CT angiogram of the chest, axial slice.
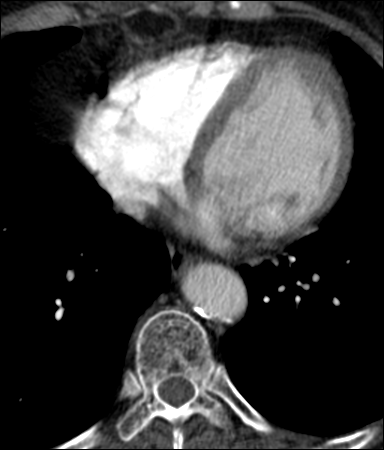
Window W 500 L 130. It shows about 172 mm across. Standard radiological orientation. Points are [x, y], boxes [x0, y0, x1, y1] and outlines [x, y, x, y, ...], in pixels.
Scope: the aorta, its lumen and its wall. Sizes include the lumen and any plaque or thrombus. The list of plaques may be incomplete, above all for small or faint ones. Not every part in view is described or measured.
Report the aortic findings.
Descending thoracic aorta [182, 266, 245, 324]: single lumen, without aneurysm or stenosis, short axis about 24 mm (oblique cut). Calcified plaque: [200, 311], on the right posterior side.